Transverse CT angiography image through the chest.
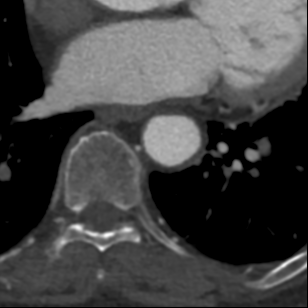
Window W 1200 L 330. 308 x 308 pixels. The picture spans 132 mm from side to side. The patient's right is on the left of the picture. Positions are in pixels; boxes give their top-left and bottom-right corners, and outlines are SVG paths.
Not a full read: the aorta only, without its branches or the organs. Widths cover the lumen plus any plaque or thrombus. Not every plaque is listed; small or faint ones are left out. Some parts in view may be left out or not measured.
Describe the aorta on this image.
Descending aorta: x1=143 y1=112 x2=205 y2=166
- finding: no aneurysm, dissection or stenosis
- size: measuring 28 by 24 mm
- non-calcified wall material: outline M194 115L205 129V149L194 163L182 166L201 146L200 130L192 119Z, along the left wall